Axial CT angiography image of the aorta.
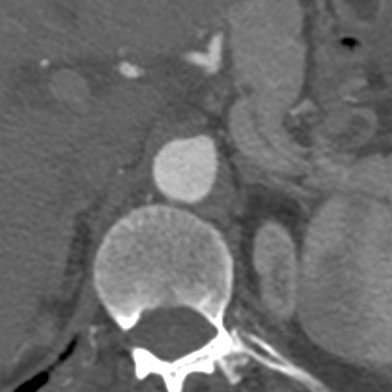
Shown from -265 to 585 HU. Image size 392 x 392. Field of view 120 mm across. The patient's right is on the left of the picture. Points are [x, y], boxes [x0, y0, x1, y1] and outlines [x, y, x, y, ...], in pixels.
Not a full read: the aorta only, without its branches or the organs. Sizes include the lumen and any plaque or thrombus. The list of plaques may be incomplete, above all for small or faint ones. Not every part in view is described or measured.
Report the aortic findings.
Aorta: [154, 137, 214, 200]
- finding: no aneurysm, dissection or stenosis
- size: 21 x 19 mm